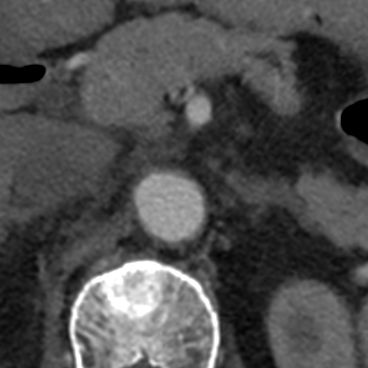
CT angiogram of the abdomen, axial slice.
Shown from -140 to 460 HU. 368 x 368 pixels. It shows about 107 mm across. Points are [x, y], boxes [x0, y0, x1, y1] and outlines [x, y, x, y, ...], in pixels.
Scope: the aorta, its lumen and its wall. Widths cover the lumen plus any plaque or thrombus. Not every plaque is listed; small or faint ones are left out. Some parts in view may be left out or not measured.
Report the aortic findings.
Abdominal aorta [137, 176, 201, 237]: no aneurysm, dissection or stenosis, measuring 20 by 17 mm. Patent lumen: near 230 HU.